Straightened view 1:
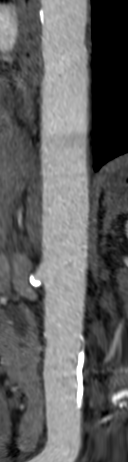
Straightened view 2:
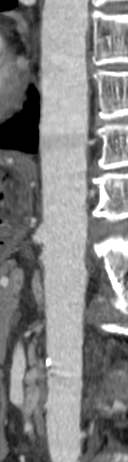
Straightened (curved planar) CT angiogram reformats of the aorta in two planes at right angles.
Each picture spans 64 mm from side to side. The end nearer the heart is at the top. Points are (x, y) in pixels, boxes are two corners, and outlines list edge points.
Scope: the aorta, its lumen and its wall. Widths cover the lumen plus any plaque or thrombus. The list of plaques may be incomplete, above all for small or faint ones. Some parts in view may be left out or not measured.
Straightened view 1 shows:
Aorta from the descending thoracic part to the abdominal part (38, 0)-(89, 461): single lumen, without aneurysm or stenosis, greatest width here about 24 mm. Non-calcified plaque or thrombus: (41, 85); (86, 43). Wall calcification: (41, 14); (80, 364).
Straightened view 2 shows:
Aorta from the descending thoracic part to the abdominal part (35, 0)-(90, 461): no aneurysm, dissection or stenosis, greatest width here about 26 mm. Non-calcified plaque or thrombus: (41, 6); (87, 59). Wall calcification: (48, 362).
IMPRESSION
No aneurysm, dissection or stenosis here. Atherosclerosis, with calcified plaque and non-calcified plaque or thrombus.